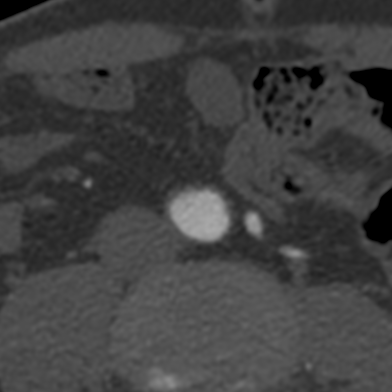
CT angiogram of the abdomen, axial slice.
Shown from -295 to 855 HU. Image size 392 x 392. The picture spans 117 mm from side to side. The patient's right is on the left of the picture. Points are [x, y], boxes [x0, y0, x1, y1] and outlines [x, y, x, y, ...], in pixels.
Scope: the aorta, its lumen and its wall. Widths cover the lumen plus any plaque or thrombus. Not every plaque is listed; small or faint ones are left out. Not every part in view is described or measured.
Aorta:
Abdominal aorta outline [191, 190, 215, 192, 225, 204, 227, 229, 213, 241, 200, 241, 184, 234, 170, 218, 170, 204, 182, 192]: no aneurysm, dissection or stenosis, 18 x 15 mm. Contrast-filled lumen: near 420 HU.
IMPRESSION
No aneurysm, dissection or stenosis here.